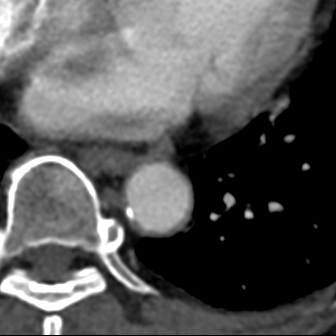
Axial CT angiography image of the chest.
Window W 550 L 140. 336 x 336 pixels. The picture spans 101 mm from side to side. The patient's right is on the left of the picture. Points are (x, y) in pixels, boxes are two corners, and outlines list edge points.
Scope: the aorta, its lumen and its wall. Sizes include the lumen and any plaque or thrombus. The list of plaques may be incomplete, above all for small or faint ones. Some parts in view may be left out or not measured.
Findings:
Descending thoracic aorta (125, 165)-(186, 229): not aneurysmal, dissected or narrowed, about 19 mm across. Patent lumen: about 240 HU. Calcified plaque: (129, 212), along the right posterior wall.
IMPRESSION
No aneurysm, dissection or stenosis here. Atherosclerosis, with aortic wall calcification.